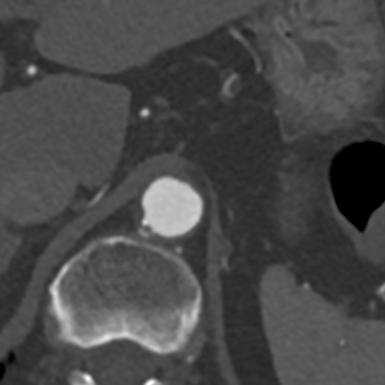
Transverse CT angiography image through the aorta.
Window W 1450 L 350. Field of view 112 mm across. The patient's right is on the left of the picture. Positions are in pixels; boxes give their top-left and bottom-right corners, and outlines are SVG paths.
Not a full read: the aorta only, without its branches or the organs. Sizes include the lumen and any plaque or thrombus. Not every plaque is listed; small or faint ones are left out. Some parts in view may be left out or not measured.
Findings:
Aorta x1=137 y1=175 x2=202 y2=238: no aneurysm, dissection or stenosis, diameter about 19 mm. Patent lumen: near 690 HU.
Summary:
No aneurysm, dissection or stenosis here.